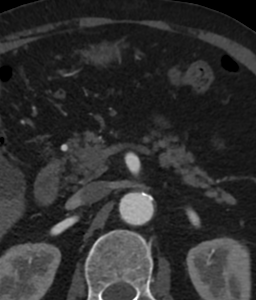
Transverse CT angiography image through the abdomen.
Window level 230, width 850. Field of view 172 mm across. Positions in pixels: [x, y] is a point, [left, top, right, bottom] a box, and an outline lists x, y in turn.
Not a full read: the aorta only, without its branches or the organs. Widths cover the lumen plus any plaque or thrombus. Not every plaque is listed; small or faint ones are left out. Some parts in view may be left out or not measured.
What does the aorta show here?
Abdominal aorta [120, 193, 153, 224]: single lumen, without aneurysm or stenosis, about 22 mm across. Lumen: near 370 HU. Wall calcification: [143, 194], on the left anterior side.